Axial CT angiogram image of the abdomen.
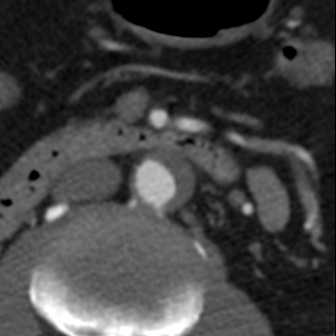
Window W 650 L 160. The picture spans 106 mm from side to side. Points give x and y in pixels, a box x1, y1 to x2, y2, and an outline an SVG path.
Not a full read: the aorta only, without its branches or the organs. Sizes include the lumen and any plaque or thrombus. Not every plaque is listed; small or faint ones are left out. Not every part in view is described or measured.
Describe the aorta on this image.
[{"segment": "abdominal aorta", "location": "x1=130 y1=150 x2=193 y2=210", "finding": "non-enhancing thickening of the wall", "size": "about 20 mm across", "lumen": "outline M148 160L159 163L173 180L171 197L158 208L147 202L136 186L138 168Z, on the right posterior side, taking 45% of the vessel's area, near 300 HU", "wall thickening": "(x=181, y=174), along the left anterior wall, near 50 HU"}]